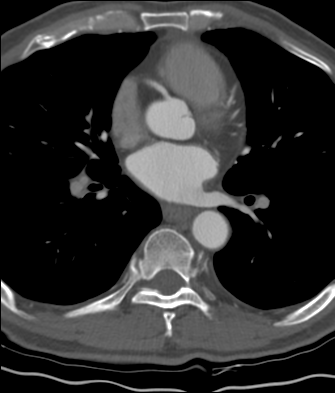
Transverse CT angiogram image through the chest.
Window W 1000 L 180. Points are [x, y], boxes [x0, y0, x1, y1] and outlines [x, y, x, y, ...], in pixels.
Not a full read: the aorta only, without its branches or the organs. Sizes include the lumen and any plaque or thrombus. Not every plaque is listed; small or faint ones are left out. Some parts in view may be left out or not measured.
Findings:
Descending aorta outline [206, 211, 218, 214, 226, 224, 226, 237, 223, 243, 216, 247, 207, 247, 194, 235, 194, 221]: no aneurysm, dissection or stenosis. Patent lumen: about 360 HU.
IMPRESSION
No aneurysm, dissection or stenosis here.